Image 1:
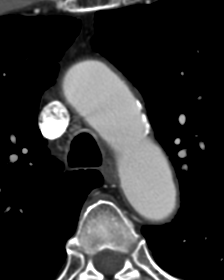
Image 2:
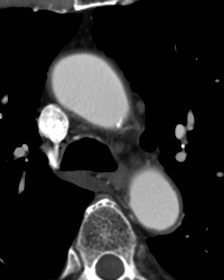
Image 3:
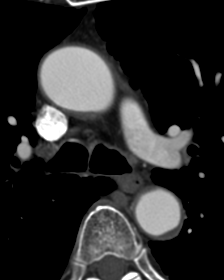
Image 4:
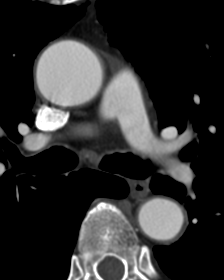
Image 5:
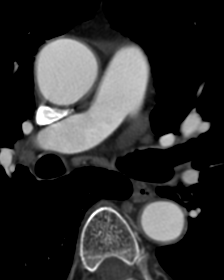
CT angiography of the aorta, axial stack going downward.
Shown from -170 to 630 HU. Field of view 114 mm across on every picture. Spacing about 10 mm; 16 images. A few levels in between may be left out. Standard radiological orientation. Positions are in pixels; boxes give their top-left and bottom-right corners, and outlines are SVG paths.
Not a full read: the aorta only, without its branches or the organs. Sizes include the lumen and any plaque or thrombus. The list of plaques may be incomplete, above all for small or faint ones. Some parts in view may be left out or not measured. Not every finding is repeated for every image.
Image 4. Ascending aorta x1=36 y1=40 x2=102 y2=106: single lumen, without aneurysm or stenosis, measuring 34 by 34 mm. Descending aorta x1=138 y1=196 x2=183 y2=241: not aneurysmal, dissected or narrowed, about 24 mm across.
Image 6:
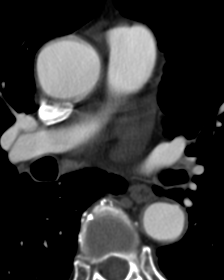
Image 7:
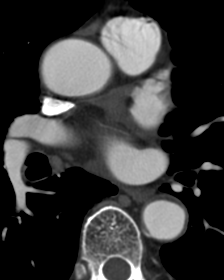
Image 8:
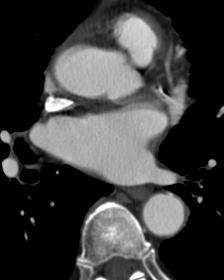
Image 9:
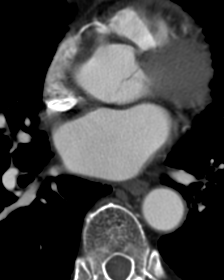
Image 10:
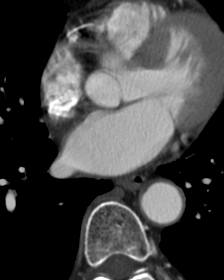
Image 9. Descending aorta x1=139 y1=187 x2=184 y2=231: no aneurysm, dissection or stenosis, measuring 24 by 23 mm. Patent lumen: (x=163, y=209).
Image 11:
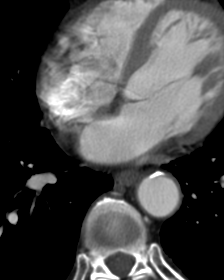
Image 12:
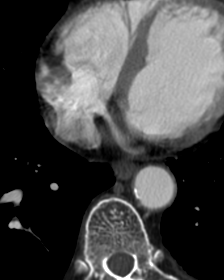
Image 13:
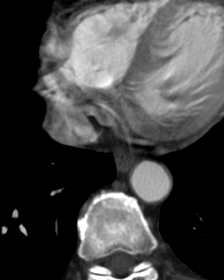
Image 12. Descending aorta x1=131 y1=166 x2=176 y2=210: single lumen, without aneurysm or stenosis, 24 x 23 mm. Patent lumen: (x=154, y=187).
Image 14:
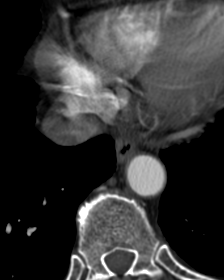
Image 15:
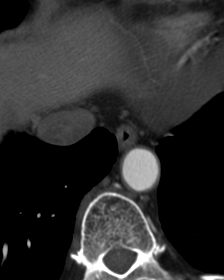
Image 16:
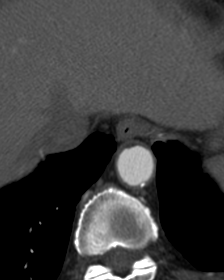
Image 15. Aorta x1=122 y1=147 x2=159 y2=192: not aneurysmal, dissected or narrowed, measuring 24 by 19 mm.
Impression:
Borderline calibre of the ascending aorta, seen on image 3. No dissection or stenosis on these images. Atherosclerosis, with calcified and non-calcified wall material.